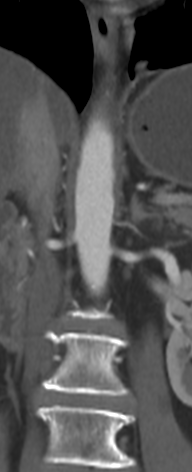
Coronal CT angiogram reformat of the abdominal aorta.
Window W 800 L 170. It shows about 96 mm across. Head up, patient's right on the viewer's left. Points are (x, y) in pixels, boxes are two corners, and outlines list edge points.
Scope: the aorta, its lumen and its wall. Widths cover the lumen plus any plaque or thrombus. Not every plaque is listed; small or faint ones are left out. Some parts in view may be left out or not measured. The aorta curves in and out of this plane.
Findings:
Abdominal aorta (74, 128)-(112, 289): no aneurysm, dissection or stenosis, up to about 18 mm wide on this picture.
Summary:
No aneurysm, dissection or stenosis here.